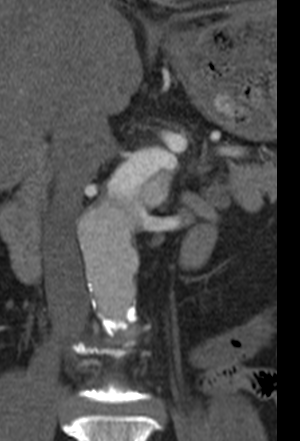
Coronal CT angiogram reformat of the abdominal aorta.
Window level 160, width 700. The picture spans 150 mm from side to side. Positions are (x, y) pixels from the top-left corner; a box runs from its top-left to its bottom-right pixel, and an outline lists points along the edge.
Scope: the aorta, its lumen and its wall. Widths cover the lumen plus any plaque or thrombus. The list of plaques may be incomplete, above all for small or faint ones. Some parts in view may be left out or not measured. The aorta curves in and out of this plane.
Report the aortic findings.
Abdominal aorta outline (158, 131) (178, 131) (186, 145) (176, 157) (166, 202) (152, 214) (154, 229) (134, 239) (141, 299) (135, 309) (142, 322) (126, 351) (116, 351) (86, 290) (77, 221) (97, 200) (103, 175) (155, 142): dissection, with two lumens, greatest width here about 29 mm. True lumen: outline (163, 132) (181, 134) (186, 141) (185, 148) (174, 154) (174, 167) (159, 169) (156, 174) (161, 176) (159, 183) (146, 186) (144, 182) (140, 189) (111, 198) (108, 181) (132, 154) (153, 147) (169, 151). False lumen: outline (104, 202) (114, 207) (127, 207) (130, 246) (136, 251) (138, 262) (131, 274) (134, 302) (128, 309) (128, 326) (113, 324) (105, 315) (98, 314) (100, 309) (86, 277) (84, 247) (78, 237) (79, 220); (133, 331); outline (160, 183) (167, 188) (164, 199) (154, 205) (142, 202) (145, 198) (142, 189). Non-calcified plaque or thrombus: outline (105, 190) (111, 199) (120, 200) (120, 204) (104, 199) (101, 205) (81, 215) (81, 211) (85, 211) (86, 207) (93, 204); outline (119, 332) (126, 335) (134, 335) (136, 332) (139, 334) (136, 339) (123, 344) (123, 351) (117, 351) (114, 340); outline (137, 217) (142, 222) (144, 233) (132, 240) (131, 230) (136, 225). Wall calcification: (90, 285); (94, 304); (106, 323); (124, 326); (131, 313).